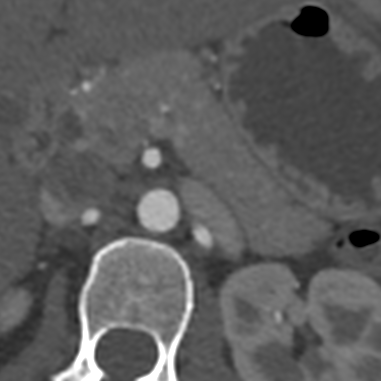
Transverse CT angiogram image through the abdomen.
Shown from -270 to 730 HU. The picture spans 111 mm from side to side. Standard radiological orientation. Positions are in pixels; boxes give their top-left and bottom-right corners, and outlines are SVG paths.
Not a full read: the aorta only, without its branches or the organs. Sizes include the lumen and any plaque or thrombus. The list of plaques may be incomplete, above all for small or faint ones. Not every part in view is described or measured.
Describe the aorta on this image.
Abdominal aorta outline M149 193H167L175 201V219L165 229L149 227L141 219V203Z: unremarkable, diameter about 11 mm. Lumen: about 420 HU.